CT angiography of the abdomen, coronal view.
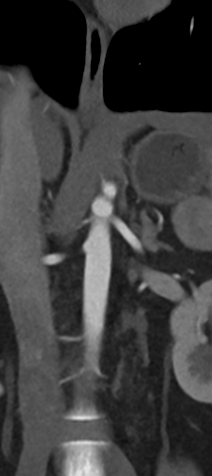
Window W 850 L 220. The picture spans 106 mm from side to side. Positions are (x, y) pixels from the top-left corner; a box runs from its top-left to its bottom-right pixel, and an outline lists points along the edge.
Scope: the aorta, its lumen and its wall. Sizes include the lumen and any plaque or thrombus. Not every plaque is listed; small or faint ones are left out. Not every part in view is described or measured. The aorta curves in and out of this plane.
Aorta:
Abdominal aorta outline (105, 184) (112, 184) (114, 188) (113, 194) (108, 198) (112, 208) (105, 219) (110, 249) (109, 277) (105, 302) (98, 317) (101, 328) (97, 342) (90, 344) (86, 334) (84, 316) (84, 276) (87, 255) (83, 246) (91, 234) (96, 218) (92, 204) (104, 194): normal, cut off-center by this plane.
Summary:
Normal aorta here.